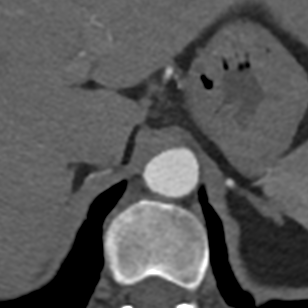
Transverse CT angiography image through the aorta.
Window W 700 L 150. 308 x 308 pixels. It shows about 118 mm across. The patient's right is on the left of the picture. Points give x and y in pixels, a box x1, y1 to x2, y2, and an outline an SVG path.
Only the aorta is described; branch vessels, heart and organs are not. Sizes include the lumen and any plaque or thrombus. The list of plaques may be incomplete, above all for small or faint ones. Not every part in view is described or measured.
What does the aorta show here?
Aorta x1=146 y1=149 x2=196 y2=195: not aneurysmal, dissected or narrowed, measuring 21 by 18 mm.